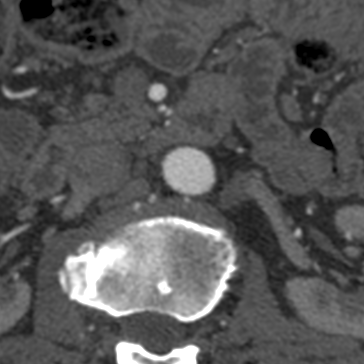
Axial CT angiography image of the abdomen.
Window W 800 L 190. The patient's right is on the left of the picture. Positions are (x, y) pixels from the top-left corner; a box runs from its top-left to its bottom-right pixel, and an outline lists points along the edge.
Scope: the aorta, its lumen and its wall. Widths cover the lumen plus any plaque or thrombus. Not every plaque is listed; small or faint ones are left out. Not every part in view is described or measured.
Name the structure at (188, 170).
Patent lumen of the abdominal aorta.
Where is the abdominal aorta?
Outline (180, 148) (198, 150) (210, 164) (213, 181) (198, 193) (175, 188) (165, 176) (163, 165) (168, 155).
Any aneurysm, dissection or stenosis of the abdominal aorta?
Single lumen, without aneurysm or stenosis.
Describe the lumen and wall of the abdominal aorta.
Patent lumen: near 340 HU.